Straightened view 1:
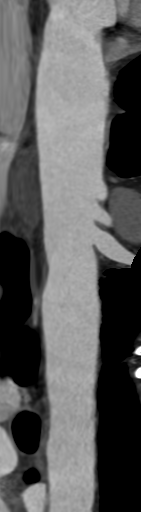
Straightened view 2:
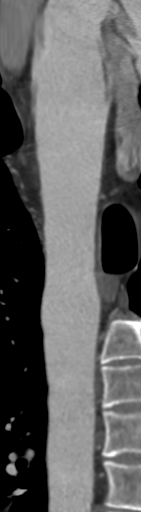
Straightened (curved planar) CT angiography reformats of the aorta in two planes at right angles.
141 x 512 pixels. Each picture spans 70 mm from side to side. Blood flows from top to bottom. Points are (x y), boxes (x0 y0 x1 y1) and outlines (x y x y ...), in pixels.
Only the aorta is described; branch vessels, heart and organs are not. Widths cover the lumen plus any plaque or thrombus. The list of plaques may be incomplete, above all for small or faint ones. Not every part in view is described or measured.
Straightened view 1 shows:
Aorta from the ascending part to the descending thoracic part (35 0 108 511): borderline in width in the ascending part, below aneurysm size; no dissection or stenosis, greatest width here about 36 mm.
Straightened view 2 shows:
Aorta from the ascending part to the descending thoracic part (32 0 109 511): borderline calibre in the ascending part; not dissected or narrowed, up to about 36 mm wide on this picture.
Conclusion:
Borderline calibre of the ascending aorta.